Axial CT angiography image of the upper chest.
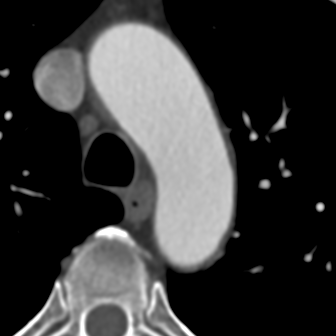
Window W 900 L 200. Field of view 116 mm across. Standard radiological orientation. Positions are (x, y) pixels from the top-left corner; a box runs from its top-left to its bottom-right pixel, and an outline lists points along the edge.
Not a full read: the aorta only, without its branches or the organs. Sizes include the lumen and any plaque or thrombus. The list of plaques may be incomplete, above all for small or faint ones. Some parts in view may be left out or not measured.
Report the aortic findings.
Aortic arch: outline (121, 23) (152, 27) (184, 55) (207, 95) (227, 150) (232, 171) (229, 225) (215, 251) (195, 265) (173, 263) (159, 249) (154, 228) (158, 200) (156, 174) (146, 154) (111, 115) (89, 77) (88, 56) (93, 43) (101, 33)
- finding: single lumen, without aneurysm or stenosis
- size: cut lengthwise, about 32 mm wide
- patent lumen: about 430 HU